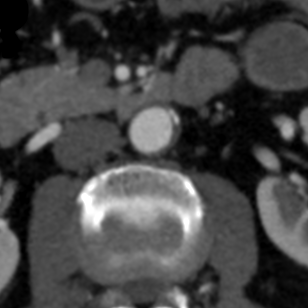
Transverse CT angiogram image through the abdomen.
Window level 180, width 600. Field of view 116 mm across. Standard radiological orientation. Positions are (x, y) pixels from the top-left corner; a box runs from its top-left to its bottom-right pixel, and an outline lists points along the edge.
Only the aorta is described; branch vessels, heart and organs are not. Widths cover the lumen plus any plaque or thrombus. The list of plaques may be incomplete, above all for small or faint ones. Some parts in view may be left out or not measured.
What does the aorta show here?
Abdominal aorta: (132, 105)-(179, 152)
- finding: no aneurysm, dissection or stenosis
- size: 20 x 17 mm
- contrast-filled lumen: outline (148, 109) (163, 109) (170, 114) (170, 136) (156, 150) (139, 149) (132, 140) (133, 120), about 280 HU
- non-calcified plaque or thrombus: (175, 130), along the left posterior wall, about 50 HU